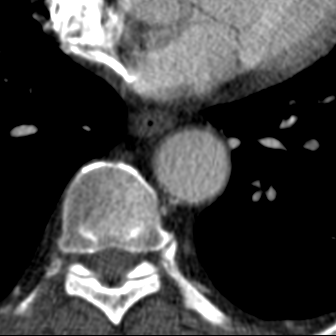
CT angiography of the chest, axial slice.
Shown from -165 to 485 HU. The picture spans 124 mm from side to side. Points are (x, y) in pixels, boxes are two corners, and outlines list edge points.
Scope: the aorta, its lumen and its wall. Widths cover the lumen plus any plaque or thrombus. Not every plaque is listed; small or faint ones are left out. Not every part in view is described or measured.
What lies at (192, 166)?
Lumen of the descending thoracic aorta.
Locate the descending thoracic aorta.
Outline (186, 131) (212, 135) (223, 146) (226, 160) (223, 184) (197, 203) (178, 199) (158, 179) (158, 155) (162, 146) (178, 133).
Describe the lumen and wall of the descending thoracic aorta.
Lumen: about 220 HU.
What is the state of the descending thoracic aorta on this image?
No aneurysm, dissection or stenosis.
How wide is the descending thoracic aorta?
Measuring 26 by 26 mm.